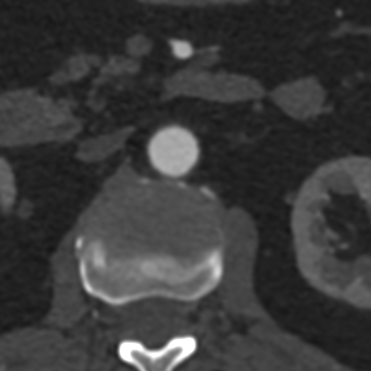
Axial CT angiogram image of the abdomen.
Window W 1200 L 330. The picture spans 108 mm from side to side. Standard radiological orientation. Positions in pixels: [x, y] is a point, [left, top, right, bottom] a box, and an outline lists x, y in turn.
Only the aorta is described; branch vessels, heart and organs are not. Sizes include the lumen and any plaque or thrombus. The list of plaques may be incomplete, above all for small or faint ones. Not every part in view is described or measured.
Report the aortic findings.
Abdominal aorta outline [167, 128, 185, 130, 198, 150, 195, 164, 181, 175, 164, 175, 150, 161, 150, 143]: not aneurysmal, dissected or narrowed, about 14 mm across. Contrast-filled lumen: near 520 HU.